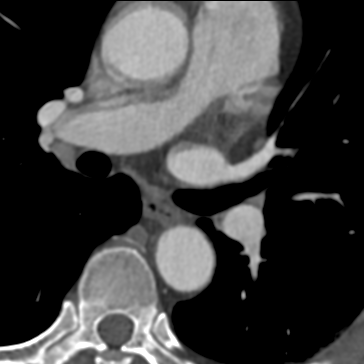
CT angiogram of the chest, axial slice.
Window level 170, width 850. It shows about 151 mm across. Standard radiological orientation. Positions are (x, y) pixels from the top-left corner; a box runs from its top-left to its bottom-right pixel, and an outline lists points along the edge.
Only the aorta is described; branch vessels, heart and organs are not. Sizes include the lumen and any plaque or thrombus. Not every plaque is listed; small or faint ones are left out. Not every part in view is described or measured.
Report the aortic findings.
Proximal ascending aorta (102, 3)-(187, 81): no aneurysm, dissection or stenosis, partly outside the picture. Lumen: near 350 HU.
Descending thoracic aorta (156, 227)-(213, 289): single lumen, without aneurysm or stenosis, measuring 27 by 23 mm.